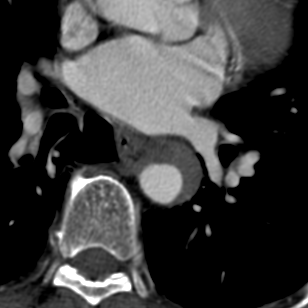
CT angiogram of the chest, axial slice.
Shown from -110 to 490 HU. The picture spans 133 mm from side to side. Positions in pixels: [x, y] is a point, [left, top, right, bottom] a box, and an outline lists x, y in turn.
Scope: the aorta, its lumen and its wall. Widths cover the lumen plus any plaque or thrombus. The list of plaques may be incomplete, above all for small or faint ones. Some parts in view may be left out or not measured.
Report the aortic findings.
Descending aorta outline [158, 142, 182, 142, 200, 160, 201, 185, 198, 191, 176, 205, 157, 205, 143, 194, 137, 183, 137, 161, 140, 155]: non-enhancing wall thickening beside a narrowed lumen, about 28 mm across. Patent lumen: outline [153, 164, 173, 166, 181, 175, 181, 188, 168, 202, 159, 202, 148, 196, 140, 183, 142, 172], on the right posterior side, taking 40% of the vessel's area, near 310 HU. Wall thickening: [178, 156], on the left anterior side.